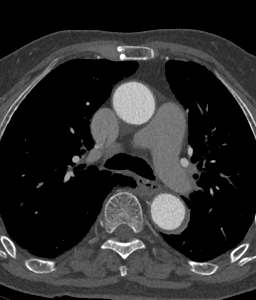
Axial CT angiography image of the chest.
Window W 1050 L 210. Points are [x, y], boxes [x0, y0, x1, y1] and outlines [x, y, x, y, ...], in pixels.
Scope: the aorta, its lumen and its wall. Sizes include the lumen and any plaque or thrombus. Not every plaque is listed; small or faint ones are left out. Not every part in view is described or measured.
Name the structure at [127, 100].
Lumen of the ascending aorta.
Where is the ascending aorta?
[113, 82, 154, 123].
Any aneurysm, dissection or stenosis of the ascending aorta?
Single lumen, without aneurysm or stenosis.
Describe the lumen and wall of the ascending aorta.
Lumen: about 470 HU.
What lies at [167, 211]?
Lumen of the descending thoracic aorta.
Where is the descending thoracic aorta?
[149, 192, 186, 231].
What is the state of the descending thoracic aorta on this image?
No aneurysm, dissection or stenosis.
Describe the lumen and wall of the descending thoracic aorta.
Lumen: [167, 211], near 460 HU.